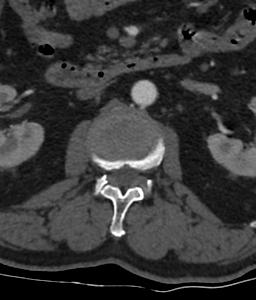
Axial CT angiography image of the abdomen.
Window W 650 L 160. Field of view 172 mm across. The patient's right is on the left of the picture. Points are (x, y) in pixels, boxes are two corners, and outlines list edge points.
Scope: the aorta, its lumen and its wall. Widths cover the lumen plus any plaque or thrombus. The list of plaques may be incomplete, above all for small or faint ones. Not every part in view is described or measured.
Aorta:
Abdominal aorta outline (139, 81) (148, 81) (154, 86) (156, 91) (154, 99) (145, 105) (137, 103) (132, 96) (132, 89): single lumen, without aneurysm or stenosis, 17 x 16 mm. Lumen: near 260 HU.
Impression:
No aneurysm, dissection or stenosis here.